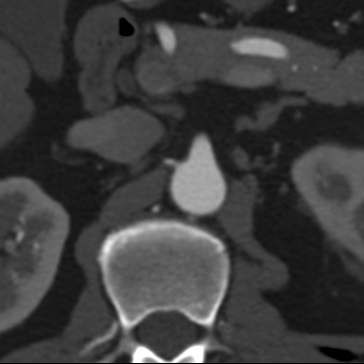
Transverse CT angiography image through the abdomen.
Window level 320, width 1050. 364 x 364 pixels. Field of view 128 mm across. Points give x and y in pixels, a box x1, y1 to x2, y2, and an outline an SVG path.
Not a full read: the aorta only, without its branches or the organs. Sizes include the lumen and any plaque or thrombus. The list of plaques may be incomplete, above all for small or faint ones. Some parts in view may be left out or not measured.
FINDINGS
Abdominal aorta x1=171 y1=155 x2=225 y2=215: single lumen, without aneurysm or stenosis, about 21 mm across.
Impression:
No aneurysm, dissection or stenosis here.